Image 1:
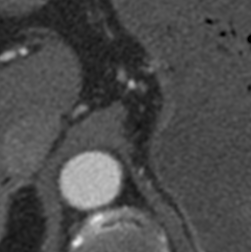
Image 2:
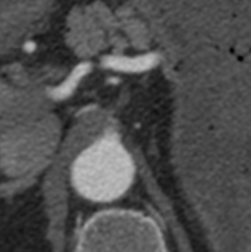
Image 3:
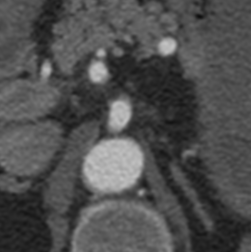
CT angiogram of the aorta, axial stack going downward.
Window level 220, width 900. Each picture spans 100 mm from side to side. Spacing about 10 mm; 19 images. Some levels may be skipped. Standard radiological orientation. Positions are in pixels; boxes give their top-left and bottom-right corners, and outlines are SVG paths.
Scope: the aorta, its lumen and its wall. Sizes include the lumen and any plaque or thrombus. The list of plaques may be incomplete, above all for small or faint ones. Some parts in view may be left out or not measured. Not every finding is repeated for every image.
Image 1. Aorta x1=62 y1=152 x2=119 y2=207: single lumen, without aneurysm or stenosis, diameter about 23 mm.
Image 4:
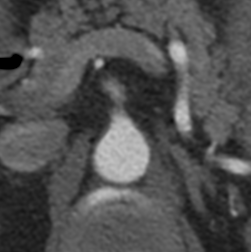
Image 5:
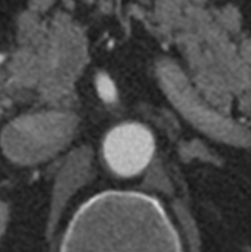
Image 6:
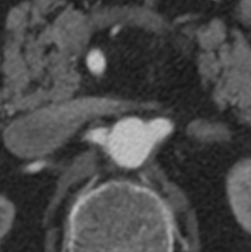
Image 5. Aorta x1=104 y1=125 x2=152 y2=173: single lumen, without aneurysm or stenosis, measuring 20 by 19 mm.
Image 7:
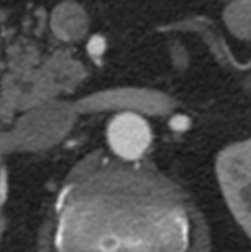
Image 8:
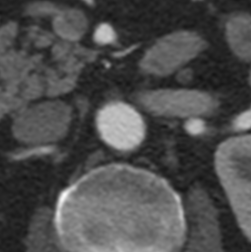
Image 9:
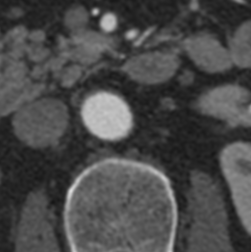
Image 7. Abdominal aorta x1=109 y1=113 x2=149 y2=158: single lumen, without aneurysm or stenosis, about 17 mm across.
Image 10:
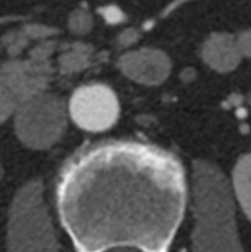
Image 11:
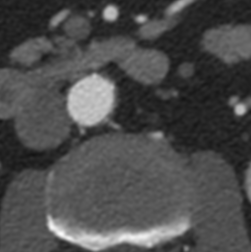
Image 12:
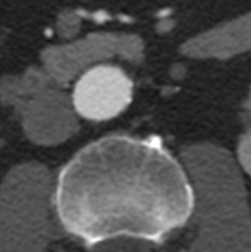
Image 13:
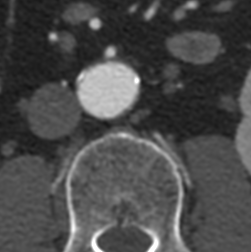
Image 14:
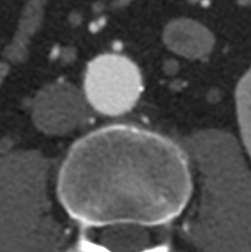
Image 13. Abdominal aorta x1=79 y1=63 x2=140 y2=116: no aneurysm, dissection or stenosis, 25 x 21 mm. Wall calcification: (x=136, y=80), along the left wall.
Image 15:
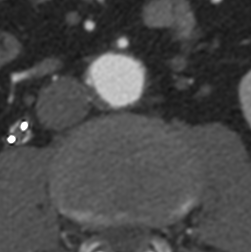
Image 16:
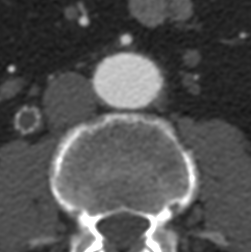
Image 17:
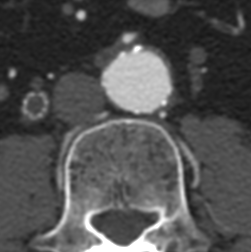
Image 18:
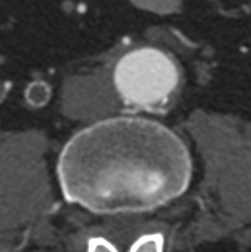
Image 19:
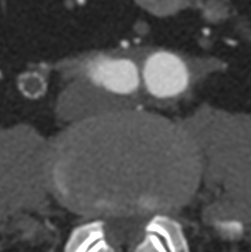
Image 18. Abdominal aorta x1=114 y1=50 x2=176 y2=107: no aneurysm, dissection or stenosis, diameter about 24 mm.
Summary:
Mild dilatation of the abdominal aorta and left iliac artery, seen from images 17 to 19. No dissection or stenosis on these images. Atherosclerosis, with calcified and non-calcified wall material.